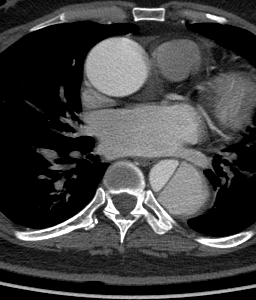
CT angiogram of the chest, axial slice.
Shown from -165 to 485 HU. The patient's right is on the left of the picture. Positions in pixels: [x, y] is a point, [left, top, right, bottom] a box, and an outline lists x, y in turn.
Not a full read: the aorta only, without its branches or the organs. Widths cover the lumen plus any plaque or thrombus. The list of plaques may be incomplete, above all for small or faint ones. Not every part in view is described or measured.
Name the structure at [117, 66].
Patent lumen of the proximal ascending aorta.
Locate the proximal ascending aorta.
[85, 37, 150, 96].
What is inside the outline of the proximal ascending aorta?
Patent lumen: about 280 HU.
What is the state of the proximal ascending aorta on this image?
No dissection or stenosis seen.
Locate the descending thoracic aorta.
[149, 159, 208, 214].
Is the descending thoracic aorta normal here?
Dissection.
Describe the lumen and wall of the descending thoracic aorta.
True lumen: [161, 174], along the right anterior wall. False lumen: outline [182, 163, 191, 165, 201, 173, 208, 193, 202, 205, 191, 214, 171, 213, 161, 203, 164, 199, 164, 193, 169, 183], on the left posterior side, about 220 HU.